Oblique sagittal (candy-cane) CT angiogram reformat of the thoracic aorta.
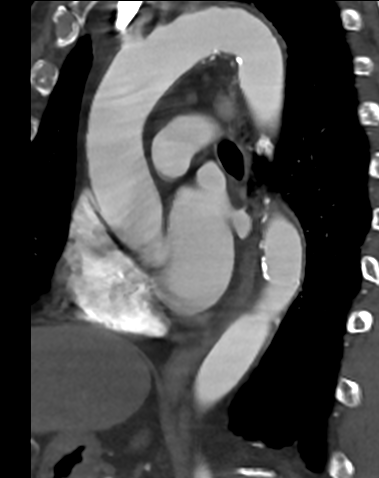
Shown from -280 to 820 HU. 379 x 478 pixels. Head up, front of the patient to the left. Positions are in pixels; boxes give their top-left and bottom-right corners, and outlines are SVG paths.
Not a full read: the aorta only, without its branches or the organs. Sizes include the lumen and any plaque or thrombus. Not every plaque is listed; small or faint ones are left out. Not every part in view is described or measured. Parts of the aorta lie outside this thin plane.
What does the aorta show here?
Aorta from the ascending part to the descending thoracic part outline M210 8L243 10L262 22L276 40L282 61L279 112L273 121L260 122L240 86L234 53L222 49L204 55L172 82L142 121L138 159L159 198L98 201L93 195L87 135L94 97L116 52L125 40L146 38L158 26Z: not aneurysmal, dissected or narrowed. Calcified plaque: (x=215, y=50); (x=239, y=60).
Descending thoracic aorta outline M277 216L289 223L299 238L298 285L286 304L268 322L261 345L245 371L217 399L202 403L196 395V380L204 360L228 328L239 318L254 314L266 298L270 282L263 269L265 248L260 244L264 226Z: no aneurysm, dissection or stenosis. Calcified plaque: (x=264, y=266).